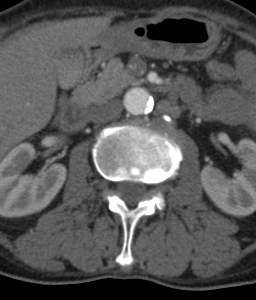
Axial CT angiography image of the abdomen.
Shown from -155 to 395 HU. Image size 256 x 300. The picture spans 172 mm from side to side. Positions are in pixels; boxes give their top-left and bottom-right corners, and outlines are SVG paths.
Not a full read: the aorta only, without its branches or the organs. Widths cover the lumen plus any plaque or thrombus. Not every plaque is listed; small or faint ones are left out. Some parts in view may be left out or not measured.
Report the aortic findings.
Abdominal aorta x1=123 y1=86 x2=154 y2=116: no aneurysm, dissection or stenosis, measuring 22 by 20 mm. Lumen: outline M133 88H142L148 94L145 103L142 105L144 107L142 113L133 114L128 111L124 105L125 95Z, near 240 HU. Calcified plaque: (x=150, y=103), on the left posterior side.